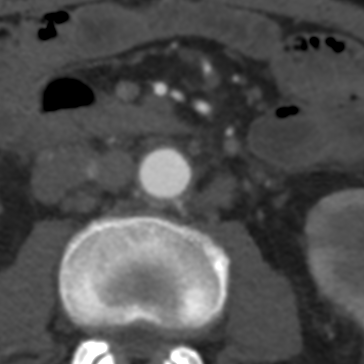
Transverse CT angiogram image through the abdomen.
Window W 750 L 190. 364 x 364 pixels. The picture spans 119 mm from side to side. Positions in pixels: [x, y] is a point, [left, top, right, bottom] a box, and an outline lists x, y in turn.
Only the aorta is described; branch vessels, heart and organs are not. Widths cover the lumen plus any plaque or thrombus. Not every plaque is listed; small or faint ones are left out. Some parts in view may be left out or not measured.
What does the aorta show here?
Abdominal aorta [140, 151, 188, 197]: not aneurysmal, dissected or narrowed, 16 x 15 mm.